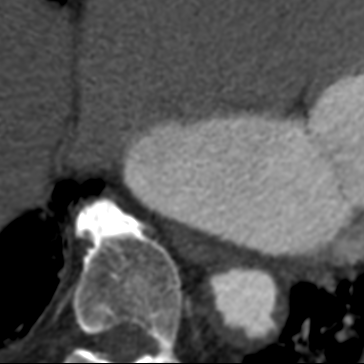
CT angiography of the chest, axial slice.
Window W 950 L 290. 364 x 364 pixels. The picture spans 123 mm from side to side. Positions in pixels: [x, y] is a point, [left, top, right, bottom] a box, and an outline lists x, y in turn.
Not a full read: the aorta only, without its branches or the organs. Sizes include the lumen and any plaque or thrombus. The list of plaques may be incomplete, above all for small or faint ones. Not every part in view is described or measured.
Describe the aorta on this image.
Descending thoracic aorta [202, 263, 284, 349]: no aneurysm, dissection or stenosis, 30 x 27 mm. Patent lumen: outline [232, 267, 264, 271, 275, 284, 273, 324, 263, 337, 248, 337, 242, 327, 226, 325, 222, 313, 216, 309, 210, 277]. Non-calcified plaque or thrombus: outline [206, 287, 211, 288, 215, 309, 221, 313, 226, 326, 242, 328, 248, 338, 263, 338, 266, 334, 271, 338, 251, 349, 224, 343, 212, 331, 204, 315, 202, 297], along the right posterior wall; outline [277, 297, 282, 299, 284, 307, 280, 325, 272, 317], on the left side.